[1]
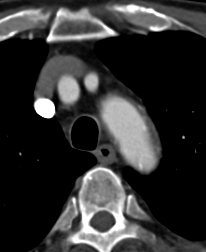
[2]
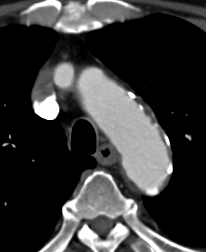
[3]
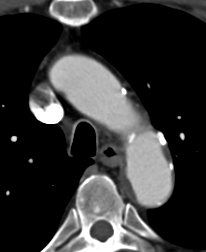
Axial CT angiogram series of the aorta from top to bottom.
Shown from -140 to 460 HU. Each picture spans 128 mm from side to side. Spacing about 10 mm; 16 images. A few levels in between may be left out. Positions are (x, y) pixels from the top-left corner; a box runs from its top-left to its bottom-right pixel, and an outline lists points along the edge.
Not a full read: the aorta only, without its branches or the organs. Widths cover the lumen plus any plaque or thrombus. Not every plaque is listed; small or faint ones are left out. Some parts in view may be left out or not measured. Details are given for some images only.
Image 2. Aortic arch outline (95, 73) (101, 73) (110, 81) (127, 83) (154, 111) (170, 145) (172, 180) (170, 186) (163, 193) (146, 195) (134, 189) (126, 181) (121, 166) (120, 152) (110, 137) (85, 108) (82, 94) (77, 86) (77, 82) (83, 74): no aneurysm, dissection or stenosis, seen along its length, about 32 mm in width. Lumen: (134, 139). Non-calcified wall material: (147, 110); (165, 185). Calcified plaque: (132, 95); (154, 191); (170, 170).
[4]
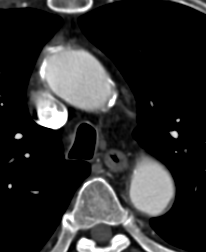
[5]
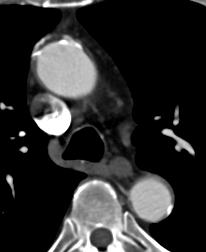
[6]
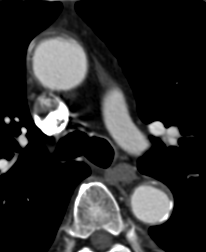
Image 4. Ascending aorta (39, 45)-(116, 109): no aneurysm, dissection or stenosis, short axis about 32 mm (oblique cut). Calcified plaque: (42, 72), along the right wall; (111, 102), along the left posterior wall. Descending aorta (130, 161)-(172, 213): no aneurysm, dissection or stenosis, about 29 mm across.
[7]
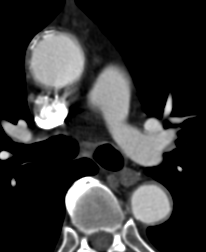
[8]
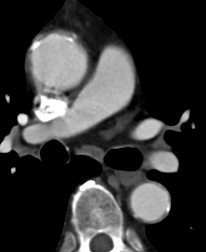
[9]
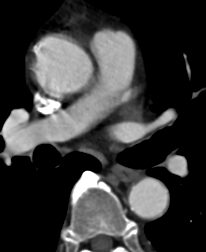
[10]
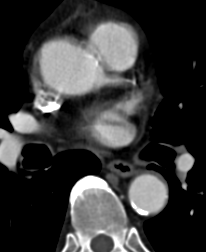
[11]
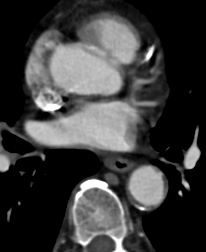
Image 10. Ascending aorta (41, 41)-(103, 97): borderline in width, below aneurysm size; no dissection or stenosis, short axis about 35 mm (oblique cut). Descending aorta (129, 171)-(170, 214): no aneurysm, dissection or stenosis, diameter about 27 mm. Lumen: (148, 192). Non-calcified wall material: (160, 177), along the left anterior wall. Calcified plaque: (141, 212), along the right posterior wall.
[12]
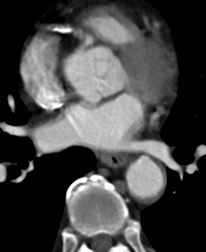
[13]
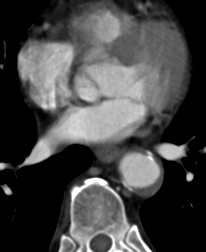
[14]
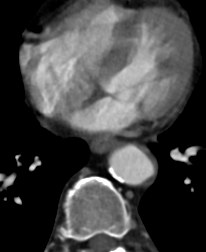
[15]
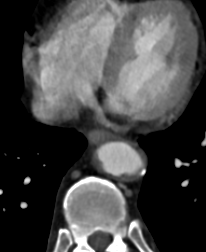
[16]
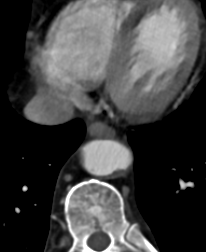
Image 16. Descending aorta (83, 139)-(135, 180): no aneurysm, dissection or stenosis, short axis about 26 mm (oblique cut). Lumen: (103, 157). Non-calcified wall material: (119, 174), along the left posterior wall.
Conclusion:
Borderline calibre of the ascending aorta, seen from images 8 to 10. No dissection or stenosis on these images. Atherosclerosis, with calcified and non-calcified wall material.